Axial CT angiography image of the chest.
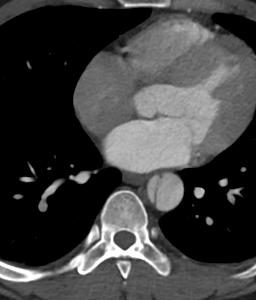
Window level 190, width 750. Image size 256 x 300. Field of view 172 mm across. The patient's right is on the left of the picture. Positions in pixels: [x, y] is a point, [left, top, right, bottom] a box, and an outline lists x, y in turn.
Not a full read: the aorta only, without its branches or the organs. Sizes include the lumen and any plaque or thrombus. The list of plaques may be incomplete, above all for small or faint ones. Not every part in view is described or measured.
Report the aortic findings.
[{"segment": "descending aorta", "location": "outline [164, 174, 174, 175, 182, 184, 182, 195, 179, 201, 169, 209, 159, 209, 148, 194, 150, 180, 154, 176, 161, 176]", "finding": "dissection", "size": "about 24 mm across", "true lumen": "outline [154, 176, 158, 176, 158, 179, 156, 180, 152, 200, 148, 194, 148, 185], on the right side", "false lumen": "outline [164, 174, 174, 175, 182, 184, 182, 195, 179, 201, 169, 209, 159, 209, 159, 185, 161, 184, 159, 183, 159, 179, 162, 179], on the left side, about 260 HU"}]